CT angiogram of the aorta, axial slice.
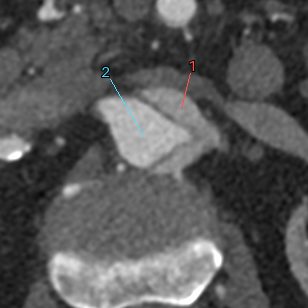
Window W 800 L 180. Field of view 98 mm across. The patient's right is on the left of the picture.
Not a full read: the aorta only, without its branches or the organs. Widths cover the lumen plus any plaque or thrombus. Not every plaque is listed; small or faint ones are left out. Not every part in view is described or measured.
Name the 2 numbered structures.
1. False lumen of the aorta.
2. True lumen of the aorta.
Dissection of the aorta.